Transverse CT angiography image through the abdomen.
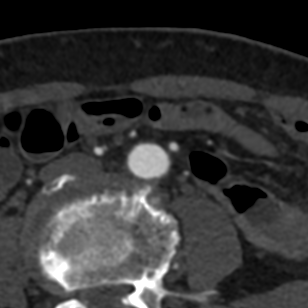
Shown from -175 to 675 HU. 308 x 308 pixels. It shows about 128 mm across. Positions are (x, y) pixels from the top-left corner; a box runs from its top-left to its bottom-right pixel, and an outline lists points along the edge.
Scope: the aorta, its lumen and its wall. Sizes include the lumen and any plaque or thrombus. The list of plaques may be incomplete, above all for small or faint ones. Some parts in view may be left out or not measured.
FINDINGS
Abdominal aorta (128, 144)-(169, 179): not aneurysmal, dissected or narrowed, 18 x 15 mm.
Impression:
No aneurysm, dissection or stenosis here.